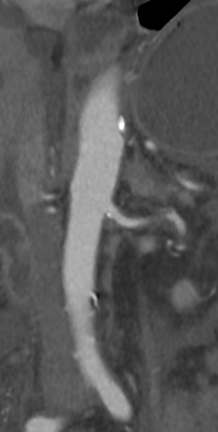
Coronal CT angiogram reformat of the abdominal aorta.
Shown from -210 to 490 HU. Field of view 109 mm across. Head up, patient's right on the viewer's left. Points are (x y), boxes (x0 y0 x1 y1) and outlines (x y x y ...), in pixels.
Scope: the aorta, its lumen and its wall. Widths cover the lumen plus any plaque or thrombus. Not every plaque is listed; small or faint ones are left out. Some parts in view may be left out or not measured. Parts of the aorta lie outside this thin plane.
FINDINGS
Abdominal aorta outline (103 86 113 91 116 112 125 113 127 123 126 130 118 132 122 147 110 194 114 215 104 215 98 228 91 271 94 307 87 308 91 314 87 320 96 357 118 390 100 390 83 370 64 279 81 119 89 99): no aneurysm, dissection or stenosis, up to about 20 mm wide on this picture. Wall calcification: (122 125).
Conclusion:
No aneurysm, dissection or stenosis here. Atherosclerosis, with aortic wall calcification.